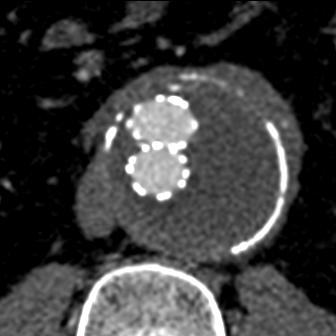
CT angiogram of the abdomen, axial slice.
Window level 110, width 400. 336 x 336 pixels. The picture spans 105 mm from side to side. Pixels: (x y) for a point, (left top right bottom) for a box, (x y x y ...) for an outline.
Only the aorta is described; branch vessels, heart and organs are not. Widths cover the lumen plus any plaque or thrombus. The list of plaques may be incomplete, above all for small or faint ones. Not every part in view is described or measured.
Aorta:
Abdominal aorta (106 71 288 251): aneurysmal, 60 x 53 mm. Contrast-filled lumen: outline (164 147 182 164 177 185 150 193 134 177 136 157 152 148 158 151), on the right side; outline (164 99 186 110 193 119 193 132 186 139 171 143 161 139 148 141 145 132 134 125 134 114 139 114 152 101 161 103), on the right anterior side. Non-calcified wall material: (231 179). Wall calcification: (111 133), along the right wall; (119 117), along the right anterior wall; (243 246), along the left posterior wall. Bright stent struts ring the lumen.
Conclusion:
Aneurysm of the abdominal aorta. Calcified and non-calcified wall material.